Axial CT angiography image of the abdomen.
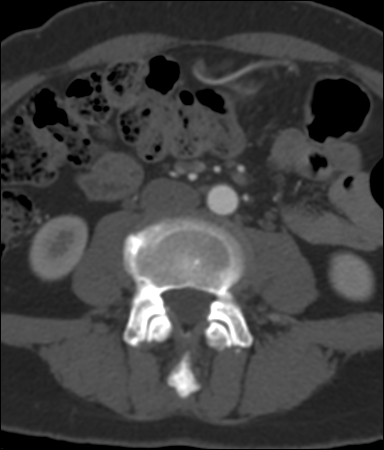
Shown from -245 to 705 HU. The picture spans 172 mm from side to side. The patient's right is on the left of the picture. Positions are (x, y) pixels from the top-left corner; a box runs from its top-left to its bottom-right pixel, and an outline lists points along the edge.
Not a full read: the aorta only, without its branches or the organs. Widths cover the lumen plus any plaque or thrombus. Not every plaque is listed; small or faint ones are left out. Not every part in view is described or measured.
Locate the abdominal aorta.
(209, 186)-(236, 213).
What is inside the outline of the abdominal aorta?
Patent lumen: near 350 HU.
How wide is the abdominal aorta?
Diameter about 13 mm.
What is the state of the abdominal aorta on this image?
Not aneurysmal, dissected or narrowed.